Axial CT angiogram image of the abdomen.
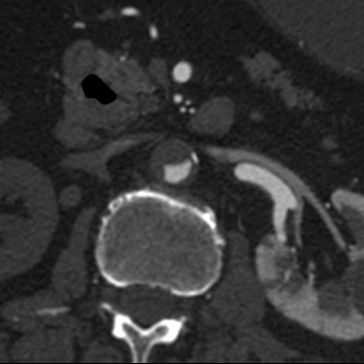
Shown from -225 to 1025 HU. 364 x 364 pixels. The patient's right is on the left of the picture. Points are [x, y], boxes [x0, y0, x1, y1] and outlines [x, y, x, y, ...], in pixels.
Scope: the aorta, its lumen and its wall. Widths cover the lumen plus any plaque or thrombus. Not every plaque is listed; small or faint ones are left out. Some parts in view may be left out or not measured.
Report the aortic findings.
Abdominal aorta [154, 144, 197, 185]: non-enhancing wall thickening beside a narrowed lumen. Lumen: outline [181, 164, 188, 165, 188, 172, 177, 181, 168, 181, 165, 167], on the posterior side, taking 25% of the vessel's area, near 580 HU. Wall thickening: outline [172, 144, 183, 146, 190, 160, 172, 165, 170, 159, 164, 167, 164, 176, 160, 177, 154, 167, 156, 156], along the right anterior wall.